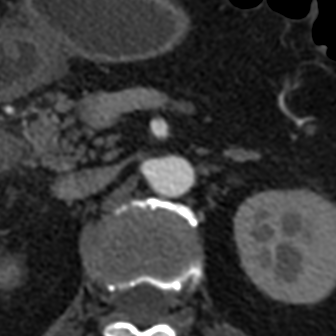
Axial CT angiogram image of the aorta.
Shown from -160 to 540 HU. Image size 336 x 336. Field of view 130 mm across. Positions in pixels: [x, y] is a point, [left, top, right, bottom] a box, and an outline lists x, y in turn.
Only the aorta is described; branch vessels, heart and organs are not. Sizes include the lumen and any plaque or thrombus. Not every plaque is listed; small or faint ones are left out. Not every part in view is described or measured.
Findings:
Aorta [148, 158, 192, 193]: no aneurysm, dissection or stenosis, short axis about 14 mm (oblique cut). Contrast-filled lumen: about 330 HU.
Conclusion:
No aneurysm, dissection or stenosis here.